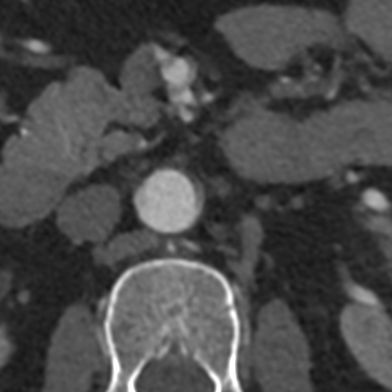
Axial CT angiography image of the abdomen.
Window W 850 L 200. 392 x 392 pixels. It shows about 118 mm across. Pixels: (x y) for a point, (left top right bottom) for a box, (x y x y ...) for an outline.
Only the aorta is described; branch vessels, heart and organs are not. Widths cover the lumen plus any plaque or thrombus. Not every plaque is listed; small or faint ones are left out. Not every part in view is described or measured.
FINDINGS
Abdominal aorta outline (171 168 186 170 196 177 203 187 205 202 187 227 161 231 139 215 137 193 158 170): single lumen, without aneurysm or stenosis, measuring 21 by 19 mm. Patent lumen: about 340 HU. Non-calcified plaque or thrombus: outline (190 174 205 193 201 208 188 180), on the left side.
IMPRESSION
No aneurysm, dissection or stenosis here. Atherosclerosis, with non-calcified plaque or thrombus.